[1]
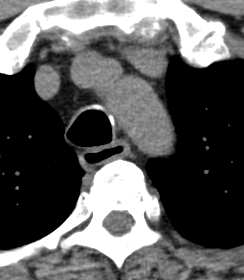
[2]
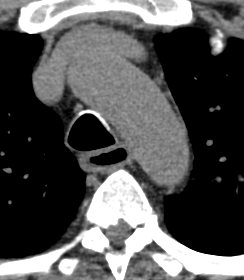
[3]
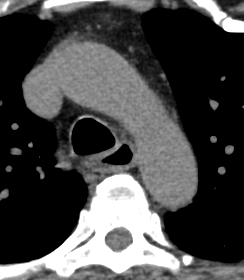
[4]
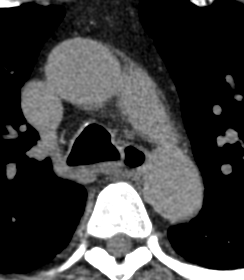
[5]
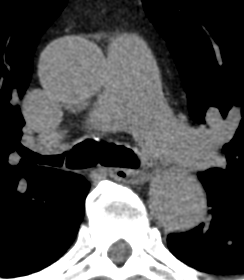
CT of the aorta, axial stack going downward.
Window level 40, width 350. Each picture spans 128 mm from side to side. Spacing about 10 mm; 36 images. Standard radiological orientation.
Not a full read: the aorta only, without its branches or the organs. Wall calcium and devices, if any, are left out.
Images 1 to 5: ascending aorta, aortic arch and descending aorta.
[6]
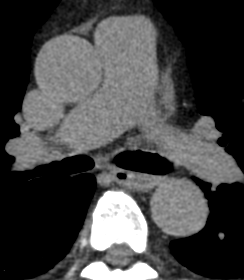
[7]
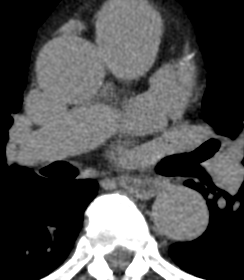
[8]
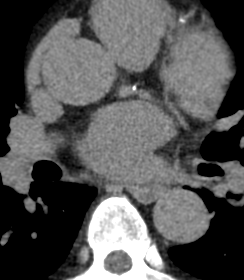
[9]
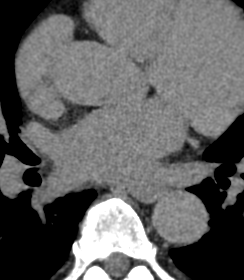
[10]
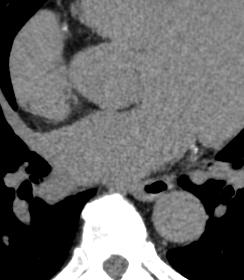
Images 6-10 pass through the ascending aorta and descending aorta.
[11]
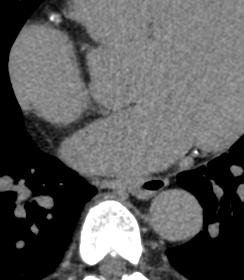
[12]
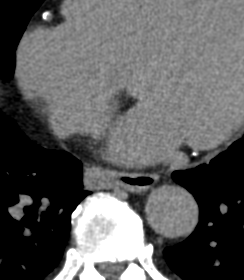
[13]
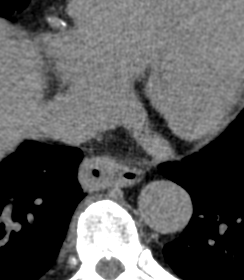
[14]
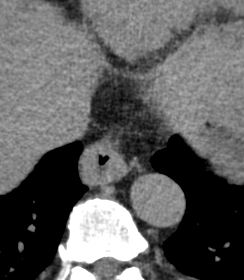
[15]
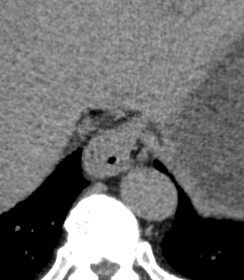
Images 11-15 pass through the proximal ascending aorta and descending aorta.
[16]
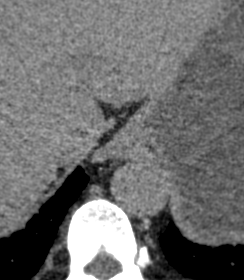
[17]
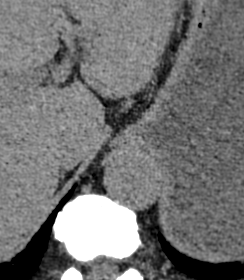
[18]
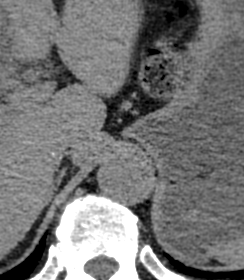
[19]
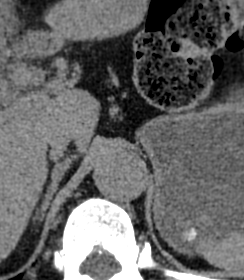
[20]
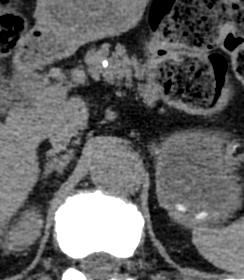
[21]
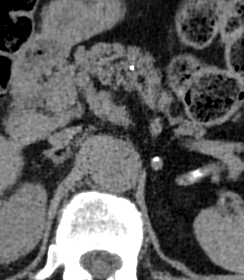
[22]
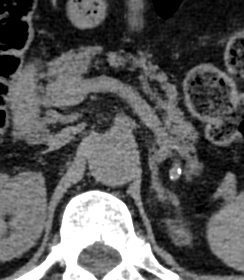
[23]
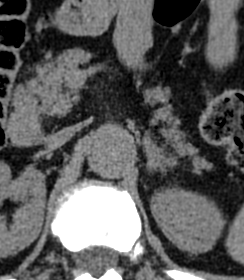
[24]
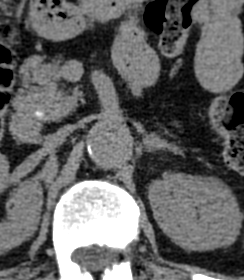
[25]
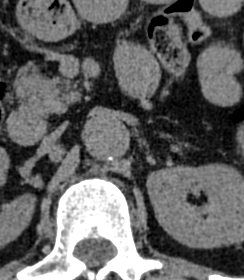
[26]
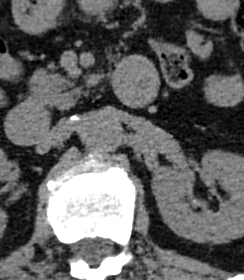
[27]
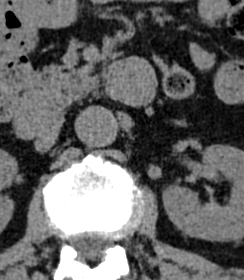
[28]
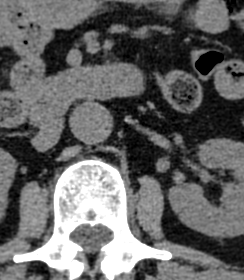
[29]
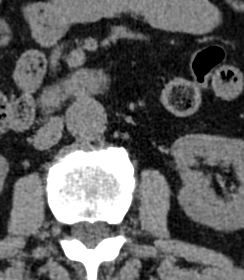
Images 25 to 29: abdominal aorta.
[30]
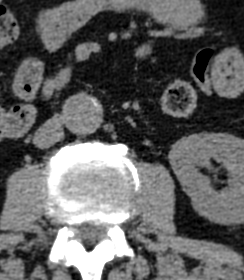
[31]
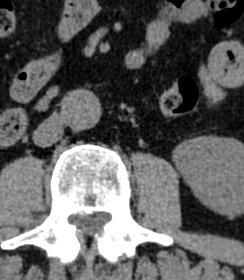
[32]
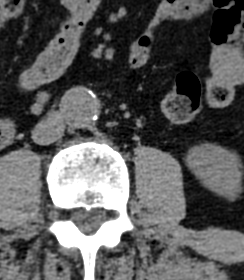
Images 30-32 pass through the abdominal aorta.
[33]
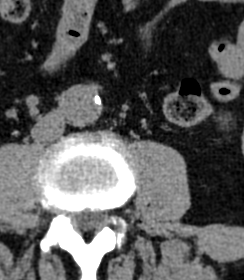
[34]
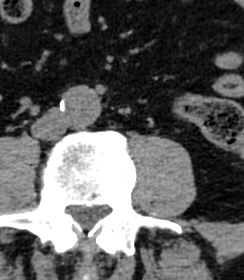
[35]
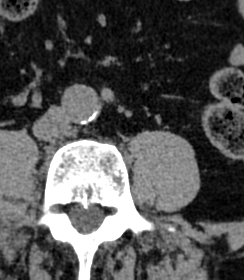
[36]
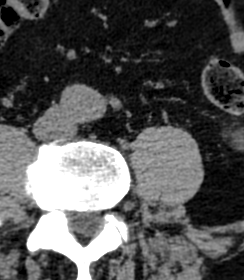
Images 33-36 pass through the abdominal aorta and aortic bifurcation.
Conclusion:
No intravenous contrast. The aortic blood measures about 50 HU. No significant aortic disease.